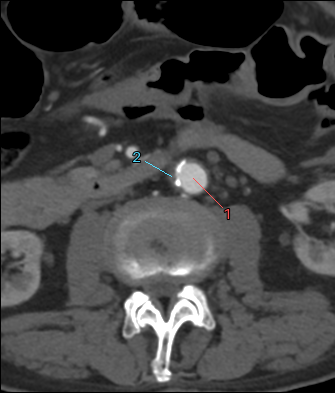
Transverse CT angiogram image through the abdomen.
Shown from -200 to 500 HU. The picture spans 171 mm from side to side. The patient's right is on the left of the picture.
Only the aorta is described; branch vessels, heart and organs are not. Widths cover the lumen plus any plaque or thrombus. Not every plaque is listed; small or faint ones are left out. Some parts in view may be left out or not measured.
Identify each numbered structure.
1. Patent lumen of the abdominal aorta.
2. Non-calcified plaque or thrombus in the abdominal aorta.
Wall thickening (plaque or thrombus) of the abdominal aorta. Aortic wall calcification.